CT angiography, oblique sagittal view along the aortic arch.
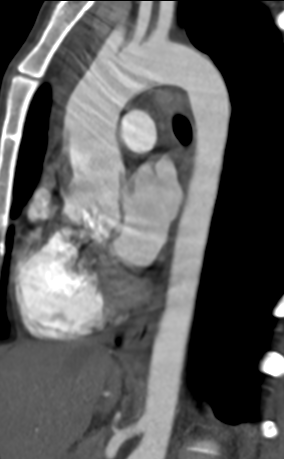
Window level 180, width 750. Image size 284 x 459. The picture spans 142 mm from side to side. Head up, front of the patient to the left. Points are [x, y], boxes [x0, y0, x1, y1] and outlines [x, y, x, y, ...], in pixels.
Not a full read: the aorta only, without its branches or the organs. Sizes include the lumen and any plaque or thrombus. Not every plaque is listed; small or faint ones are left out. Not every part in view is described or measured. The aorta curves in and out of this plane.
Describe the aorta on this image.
Aorta from the ascending part to the diaphragm [63, 26, 228, 458]: normal, greatest width here about 28 mm.